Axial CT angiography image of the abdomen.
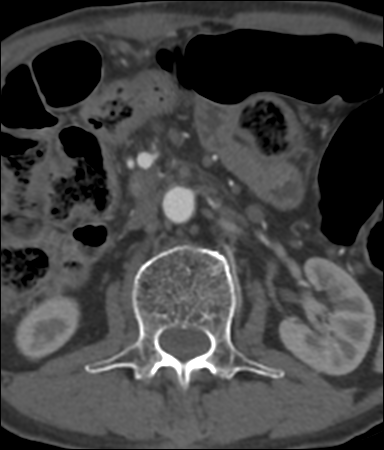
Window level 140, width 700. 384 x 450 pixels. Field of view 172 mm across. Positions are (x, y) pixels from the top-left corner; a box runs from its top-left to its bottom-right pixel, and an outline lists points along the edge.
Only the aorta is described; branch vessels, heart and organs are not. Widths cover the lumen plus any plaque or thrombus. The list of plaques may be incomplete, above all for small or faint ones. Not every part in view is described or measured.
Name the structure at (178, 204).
Lumen of the abdominal aorta.
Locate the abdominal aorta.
(164, 189)-(192, 221).
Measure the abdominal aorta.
Measuring 15 by 13 mm.
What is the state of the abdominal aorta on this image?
No aneurysm, dissection or stenosis.
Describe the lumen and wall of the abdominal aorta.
Lumen: near 280 HU.